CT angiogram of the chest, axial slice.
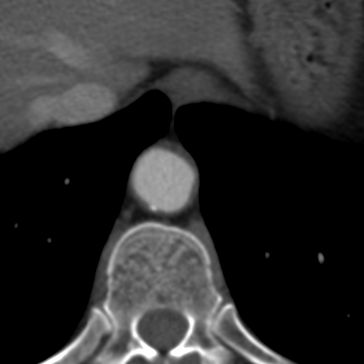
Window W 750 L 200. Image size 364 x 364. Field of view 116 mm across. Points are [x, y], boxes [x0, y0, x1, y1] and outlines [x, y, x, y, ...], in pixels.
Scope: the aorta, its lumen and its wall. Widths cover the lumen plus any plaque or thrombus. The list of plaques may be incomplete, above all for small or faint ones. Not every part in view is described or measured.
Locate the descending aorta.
[133, 143, 199, 211].
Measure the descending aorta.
Measuring 22 by 21 mm.
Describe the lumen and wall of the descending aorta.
Lumen: outline [153, 149, 173, 153, 193, 170, 189, 196, 178, 209, 159, 209, 143, 199, 133, 185, 137, 163]. Non-calcified wall material: outline [161, 143, 182, 147, 193, 158, 195, 166, 190, 167, 173, 152, 160, 148], along the left anterior wall, near 20 HU.
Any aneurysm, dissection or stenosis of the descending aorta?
Not aneurysmal, dissected or narrowed.